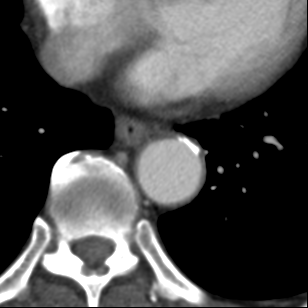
CT angiography of the chest, axial slice.
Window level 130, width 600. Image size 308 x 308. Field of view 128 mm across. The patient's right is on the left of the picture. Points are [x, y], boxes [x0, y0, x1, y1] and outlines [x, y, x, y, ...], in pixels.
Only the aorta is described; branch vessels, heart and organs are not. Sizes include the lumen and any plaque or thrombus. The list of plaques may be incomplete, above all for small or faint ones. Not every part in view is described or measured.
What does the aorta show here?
Descending aorta: outline [174, 136, 187, 137, 199, 149, 201, 171, 196, 188, 188, 196, 178, 201, 161, 202, 142, 188, 139, 181, 139, 162, 149, 145, 169, 141]
- finding: no aneurysm, dissection or stenosis
- size: 28 x 26 mm
- wall calcification: [194, 148], along the left anterior wall